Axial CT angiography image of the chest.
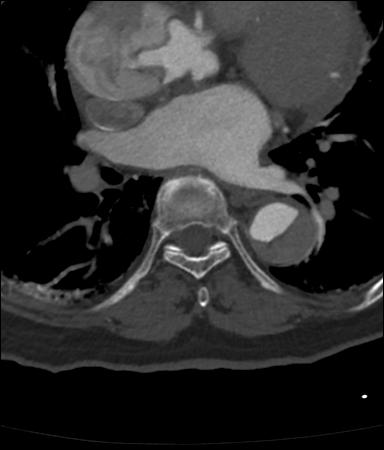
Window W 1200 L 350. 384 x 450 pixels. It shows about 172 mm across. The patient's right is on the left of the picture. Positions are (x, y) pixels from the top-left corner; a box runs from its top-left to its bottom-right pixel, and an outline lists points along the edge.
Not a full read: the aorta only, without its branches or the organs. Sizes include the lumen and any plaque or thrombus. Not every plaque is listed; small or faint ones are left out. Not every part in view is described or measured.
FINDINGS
Descending thoracic aorta (248, 203)-(315, 264): dissection, about 29 mm across. True lumen: (274, 219), on the right anterior side. False lumen: outline (299, 210) (303, 210) (310, 217) (310, 221) (315, 223) (314, 243) (299, 260) (294, 263) (276, 264) (254, 248) (253, 241) (267, 243) (282, 234) (297, 218), along the left posterior wall, near 130 HU.
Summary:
Dissection of the descending thoracic aorta.